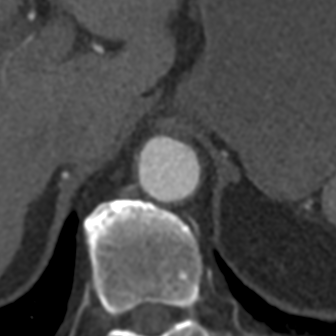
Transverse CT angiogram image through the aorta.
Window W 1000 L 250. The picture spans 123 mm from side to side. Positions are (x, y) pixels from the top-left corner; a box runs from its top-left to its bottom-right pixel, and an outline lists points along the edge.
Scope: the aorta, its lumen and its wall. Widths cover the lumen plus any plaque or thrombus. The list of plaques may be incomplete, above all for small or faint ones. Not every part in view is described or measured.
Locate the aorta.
Outline (156, 135) (171, 137) (195, 152) (198, 182) (195, 189) (180, 200) (162, 202) (150, 196) (139, 183) (137, 156).
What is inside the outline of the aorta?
Patent lumen: near 400 HU.
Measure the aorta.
25 x 23 mm.
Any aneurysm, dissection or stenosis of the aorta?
No aneurysm, dissection or stenosis.